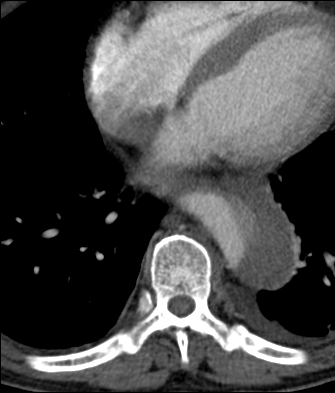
CT angiogram of the chest, axial slice.
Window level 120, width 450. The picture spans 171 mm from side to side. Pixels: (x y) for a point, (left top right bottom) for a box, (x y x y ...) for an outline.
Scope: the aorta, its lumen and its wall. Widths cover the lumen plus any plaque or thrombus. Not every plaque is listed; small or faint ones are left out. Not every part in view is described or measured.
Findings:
Descending thoracic aorta outline (182 190 206 190 232 194 261 204 273 212 286 225 291 235 292 268 289 276 278 285 261 285 244 278 225 255 214 231 198 215 182 214 177 209 176 196): dissection, with two lumens, cut lengthwise, about 34 mm wide. True lumen: outline (195 193 213 194 226 204 227 214 243 245 236 262 231 264 225 255 225 248 214 232 215 224 209 227 202 219 203 214 189 209 185 198), about 170 HU. False lumen: outline (230 194 242 197 249 202 261 204 273 212 289 230 292 242 292 268 289 276 278 285 261 285 249 281 236 269 235 266 245 244 228 214 228 206 231 202), about 50 HU. Non-calcified plaque or thrombus: (183 208); (224 196).
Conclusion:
Dissection of the descending thoracic aorta.